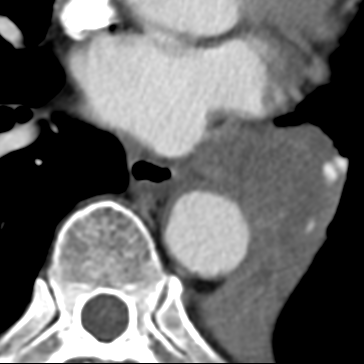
CT angiography of the chest, axial slice.
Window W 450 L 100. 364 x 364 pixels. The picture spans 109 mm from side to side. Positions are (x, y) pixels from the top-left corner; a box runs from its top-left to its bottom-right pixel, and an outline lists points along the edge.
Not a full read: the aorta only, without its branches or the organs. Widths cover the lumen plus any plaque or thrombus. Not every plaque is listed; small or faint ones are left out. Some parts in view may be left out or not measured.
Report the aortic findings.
Descending aorta (161, 180)-(248, 273): no aneurysm, dissection or stenosis, diameter about 28 mm. Contrast-filled lumen: outline (194, 191) (234, 204) (246, 226) (244, 254) (227, 271) (192, 271) (166, 241) (177, 201). Non-calcified plaque or thrombus: (215, 188), on the anterior side, near 60 HU.